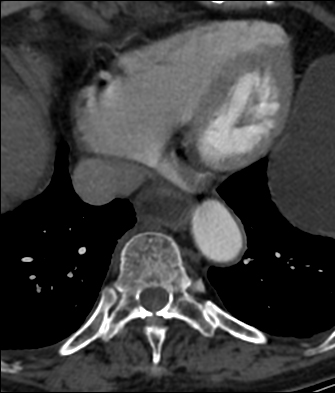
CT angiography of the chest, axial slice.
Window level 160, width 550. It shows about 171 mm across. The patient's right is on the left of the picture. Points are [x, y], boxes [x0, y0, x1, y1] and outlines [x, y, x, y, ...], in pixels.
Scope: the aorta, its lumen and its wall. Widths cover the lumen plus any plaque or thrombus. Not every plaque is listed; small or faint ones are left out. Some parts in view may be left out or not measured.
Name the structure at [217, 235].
Contrast-filled lumen of the descending aorta.
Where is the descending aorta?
[194, 203, 244, 264].
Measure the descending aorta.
Short axis about 24 mm (oblique cut).
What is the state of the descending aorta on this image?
No aneurysm, dissection or stenosis.
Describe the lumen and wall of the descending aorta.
Contrast-filled lumen: about 260 HU.